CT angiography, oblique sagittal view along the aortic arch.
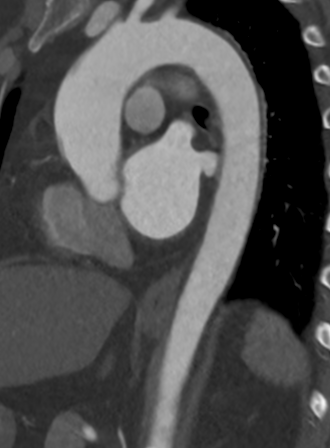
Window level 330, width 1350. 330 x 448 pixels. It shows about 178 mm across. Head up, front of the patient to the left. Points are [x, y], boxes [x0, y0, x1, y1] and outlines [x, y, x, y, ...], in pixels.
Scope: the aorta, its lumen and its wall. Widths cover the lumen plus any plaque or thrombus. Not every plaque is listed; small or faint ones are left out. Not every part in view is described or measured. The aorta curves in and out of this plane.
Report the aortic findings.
[{"segment": "aorta from the ascending part to the descending thoracic part", "location": "outline [162, 16, 205, 27, 239, 56, 257, 97, 259, 162, 243, 243, 178, 391, 171, 443, 146, 447, 169, 333, 219, 187, 225, 140, 221, 114, 203, 80, 180, 63, 154, 66, 127, 90, 118, 159, 66, 159, 54, 112, 68, 71, 112, 23]", "finding": "borderline in width in the ascending part, below aneurysm size; no dissection or stenosis", "size": "greatest width here about 35 mm"}]